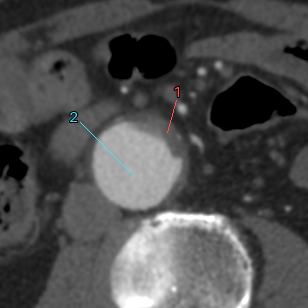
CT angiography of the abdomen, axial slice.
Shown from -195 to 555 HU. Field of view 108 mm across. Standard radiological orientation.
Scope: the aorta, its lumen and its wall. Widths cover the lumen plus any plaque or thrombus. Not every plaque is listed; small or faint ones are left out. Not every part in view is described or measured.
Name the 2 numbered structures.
1. Non-calcified wall material in the abdominal aorta.
2. Contrast-filled lumen of the abdominal aorta.
Aneurysm of the abdominal aorta. Non-calcified plaque or thrombus.